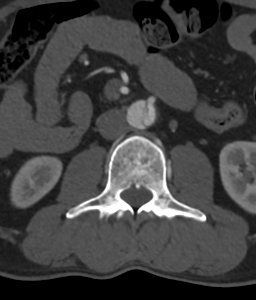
Axial CT angiogram image of the abdomen.
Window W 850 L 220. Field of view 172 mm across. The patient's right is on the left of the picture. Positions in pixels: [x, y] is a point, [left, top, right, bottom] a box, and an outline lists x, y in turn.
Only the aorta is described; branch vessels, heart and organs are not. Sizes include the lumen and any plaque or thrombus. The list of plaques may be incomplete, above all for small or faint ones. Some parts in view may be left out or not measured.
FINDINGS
Abdominal aorta [127, 101, 154, 128]: dissected, with a true and a false lumen, about 18 mm across. True lumen: outline [148, 103, 154, 109, 154, 118, 146, 125, 142, 121, 142, 113, 144, 110, 146, 112, 148, 111], on the left side. False lumen: [135, 115], on the right side, about 270 HU.
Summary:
Dissection of the abdominal aorta.